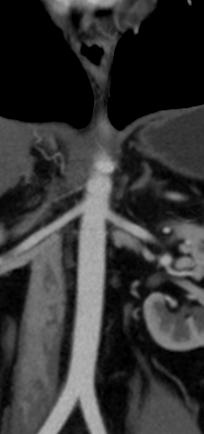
CT angiography of the abdomen, coronal view.
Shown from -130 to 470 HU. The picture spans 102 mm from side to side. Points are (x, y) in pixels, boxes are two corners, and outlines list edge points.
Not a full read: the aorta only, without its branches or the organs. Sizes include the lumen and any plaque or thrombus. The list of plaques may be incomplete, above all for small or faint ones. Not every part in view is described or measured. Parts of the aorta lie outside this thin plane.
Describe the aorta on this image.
Abdominal aorta: outline (99, 156) (108, 156) (112, 164) (107, 173) (110, 183) (107, 209) (113, 217) (103, 220) (102, 294) (92, 368) (94, 396) (62, 397) (71, 372) (79, 302) (83, 214) (74, 210) (87, 197) (88, 180) (95, 171)
- finding: normal
- size: only partly in this plane